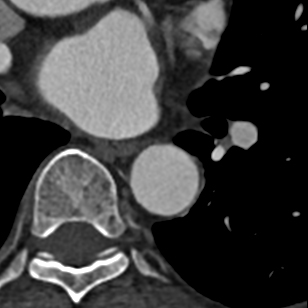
Transverse CT angiogram image through the chest.
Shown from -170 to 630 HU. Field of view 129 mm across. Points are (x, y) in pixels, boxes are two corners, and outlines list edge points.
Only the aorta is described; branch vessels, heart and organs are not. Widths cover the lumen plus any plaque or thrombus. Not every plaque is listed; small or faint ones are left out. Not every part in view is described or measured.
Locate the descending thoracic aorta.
(131, 146)-(197, 213).
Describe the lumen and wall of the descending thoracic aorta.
Patent lumen: near 330 HU.
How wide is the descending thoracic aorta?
29 x 27 mm.
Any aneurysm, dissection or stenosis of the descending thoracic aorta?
Not aneurysmal, dissected or narrowed.